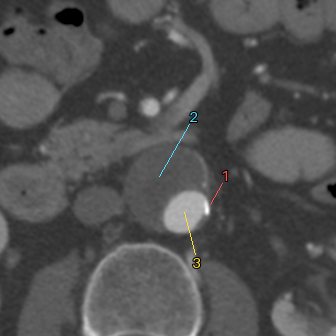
Axial CT angiography image of the abdomen.
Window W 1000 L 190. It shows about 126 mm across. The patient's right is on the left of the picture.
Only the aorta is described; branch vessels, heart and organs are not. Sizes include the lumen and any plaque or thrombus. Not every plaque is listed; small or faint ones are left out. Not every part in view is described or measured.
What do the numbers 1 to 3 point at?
1. Wall calcification in the abdominal aorta.
2. False lumen of the abdominal aorta.
3. True lumen of the abdominal aorta.
Dissection of the abdominal aorta. Aortic wall calcification.